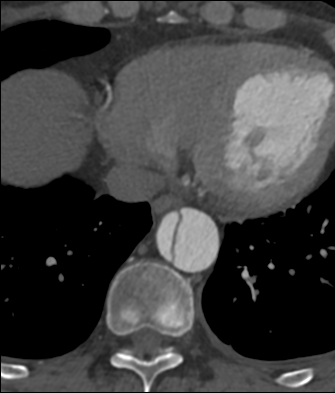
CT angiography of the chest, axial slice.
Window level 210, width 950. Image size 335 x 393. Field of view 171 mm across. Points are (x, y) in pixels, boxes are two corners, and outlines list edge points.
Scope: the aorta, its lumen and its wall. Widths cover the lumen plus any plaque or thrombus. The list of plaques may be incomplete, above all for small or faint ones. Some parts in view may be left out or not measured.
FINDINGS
Descending thoracic aorta outline (181, 208) (193, 208) (202, 212) (214, 223) (216, 228) (218, 249) (214, 259) (201, 270) (187, 271) (177, 268) (161, 254) (157, 245) (157, 231) (162, 219) (167, 214): dissection, with two lumens, measuring 34 by 31 mm. True lumen: outline (173, 211) (178, 213) (178, 221) (170, 246) (172, 253) (174, 248) (177, 249) (173, 253) (172, 257) (175, 259) (173, 262) (161, 254) (157, 245) (157, 231) (162, 219), on the right side, about 390 HU. False lumen: outline (187, 208) (193, 208) (205, 214) (214, 223) (218, 235) (218, 249) (214, 259) (205, 268) (196, 271) (183, 270) (174, 265) (178, 252) (177, 246) (180, 243) (176, 237) (179, 235) (179, 224) (182, 222) (182, 216), on the left side, near 370 HU.
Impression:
Dissection of the descending thoracic aorta.